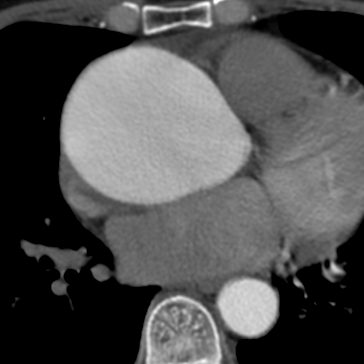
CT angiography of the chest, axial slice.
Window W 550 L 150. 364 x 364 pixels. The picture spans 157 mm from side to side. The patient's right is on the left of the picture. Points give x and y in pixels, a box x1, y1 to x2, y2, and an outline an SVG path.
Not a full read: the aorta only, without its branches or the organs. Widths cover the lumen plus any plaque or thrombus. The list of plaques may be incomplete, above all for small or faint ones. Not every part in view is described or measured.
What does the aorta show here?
[{"segment": "proximal ascending aorta", "location": "x1=63 y1=47 x2=248 y2=203", "finding": "aneurysmal dilatation", "size": "short axis about 65 mm (oblique cut)", "lumen": "near 240 HU"},
{"segment": "descending thoracic aorta", "location": "x1=216 y1=277 x2=277 y2=336", "finding": "no aneurysm, dissection or stenosis", "size": "diameter about 26 mm"}]